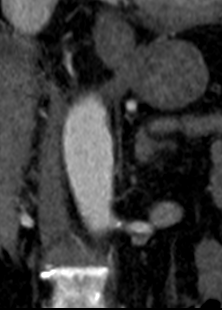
CT angiogram of the abdomen, coronal view.
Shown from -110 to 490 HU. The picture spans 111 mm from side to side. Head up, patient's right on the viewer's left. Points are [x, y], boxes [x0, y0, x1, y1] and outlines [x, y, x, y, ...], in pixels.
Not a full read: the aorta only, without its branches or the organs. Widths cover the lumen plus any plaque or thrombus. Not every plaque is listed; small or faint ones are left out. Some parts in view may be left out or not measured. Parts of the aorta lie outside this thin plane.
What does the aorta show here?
Abdominal aorta: [64, 99, 112, 228]
- finding: single lumen, without aneurysm or stenosis
- size: up to about 24 mm wide on this picture